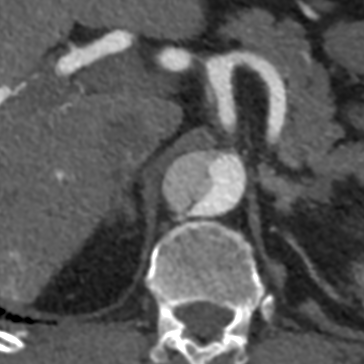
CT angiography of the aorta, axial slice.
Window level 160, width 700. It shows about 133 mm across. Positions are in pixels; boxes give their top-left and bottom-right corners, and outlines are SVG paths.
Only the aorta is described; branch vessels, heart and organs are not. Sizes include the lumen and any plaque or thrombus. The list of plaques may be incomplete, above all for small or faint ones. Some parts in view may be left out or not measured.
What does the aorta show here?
Aorta outline M194 152L229 156L242 164L244 189L238 201L225 212L212 216H183L169 201L166 192L169 169L180 158Z: dissection, 30 x 24 mm. True lumen: (x=226, y=182), on the left side. False lumen: outline M200 152L206 159L212 160L201 171V177L210 180L209 187L202 194L188 188V203L178 210L167 196L166 187L171 184L167 175L178 165V160L185 156L192 160V155Z, along the right wall, near 210 HU.